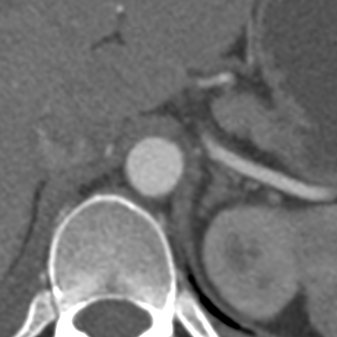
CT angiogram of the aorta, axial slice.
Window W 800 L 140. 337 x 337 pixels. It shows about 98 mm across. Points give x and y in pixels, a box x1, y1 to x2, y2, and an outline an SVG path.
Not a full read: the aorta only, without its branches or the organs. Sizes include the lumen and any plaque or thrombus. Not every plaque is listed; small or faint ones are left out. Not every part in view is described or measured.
FINDINGS
Aorta x1=129 y1=137 x2=181 y2=194: unremarkable, about 16 mm across.
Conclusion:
Normal aorta here.